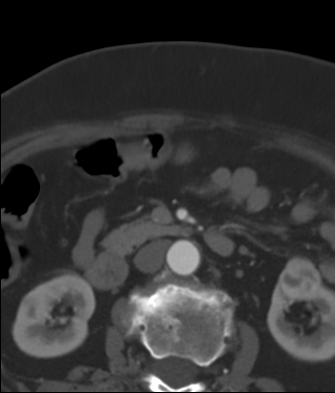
CT angiography of the abdomen, axial slice.
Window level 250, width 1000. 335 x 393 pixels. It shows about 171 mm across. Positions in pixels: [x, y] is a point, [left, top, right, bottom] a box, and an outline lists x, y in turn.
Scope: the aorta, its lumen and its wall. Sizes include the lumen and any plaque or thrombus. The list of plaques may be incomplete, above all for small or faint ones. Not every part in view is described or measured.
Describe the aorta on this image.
Abdominal aorta [166, 240, 199, 274]: single lumen, without aneurysm or stenosis, diameter about 18 mm.